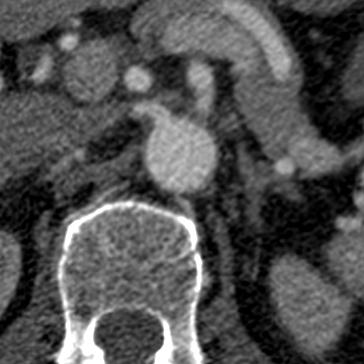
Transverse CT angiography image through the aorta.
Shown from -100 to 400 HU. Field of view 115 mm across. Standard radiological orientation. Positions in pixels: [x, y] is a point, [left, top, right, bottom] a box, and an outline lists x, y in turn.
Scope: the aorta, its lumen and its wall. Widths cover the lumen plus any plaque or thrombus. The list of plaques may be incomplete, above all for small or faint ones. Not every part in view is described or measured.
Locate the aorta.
[146, 117, 213, 188].
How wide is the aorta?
About 22 mm across.
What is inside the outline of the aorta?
Lumen: near 230 HU.
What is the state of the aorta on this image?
Single lumen, without aneurysm or stenosis.